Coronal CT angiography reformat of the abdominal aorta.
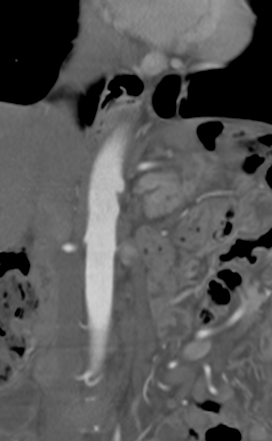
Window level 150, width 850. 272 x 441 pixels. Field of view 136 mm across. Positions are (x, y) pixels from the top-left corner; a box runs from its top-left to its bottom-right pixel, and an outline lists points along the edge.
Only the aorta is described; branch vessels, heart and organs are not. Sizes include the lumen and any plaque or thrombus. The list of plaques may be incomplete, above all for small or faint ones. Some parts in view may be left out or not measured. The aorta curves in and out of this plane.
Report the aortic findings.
[{"segment": "abdominal aorta", "location": "(85, 138)-(123, 335)", "finding": "not aneurysmal, dissected or narrowed", "size": "cut off-center by this plane"}]